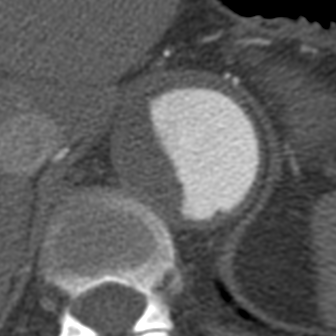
Axial CT angiogram image of the aorta.
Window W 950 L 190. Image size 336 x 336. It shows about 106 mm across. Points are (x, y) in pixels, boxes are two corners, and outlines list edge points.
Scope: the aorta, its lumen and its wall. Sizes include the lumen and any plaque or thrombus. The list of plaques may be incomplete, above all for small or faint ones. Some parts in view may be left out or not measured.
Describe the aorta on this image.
Aorta (125, 85)-(256, 218): aneurysmal, 44 x 41 mm. Contrast-filled lumen: outline (175, 89) (202, 89) (228, 98) (250, 122) (256, 140) (256, 171) (243, 197) (228, 210) (211, 205) (213, 212) (205, 218) (183, 214) (187, 196) (178, 179) (182, 170) (153, 122) (151, 108), on the left side. Non-calcified wall material: outline (155, 91) (162, 94) (152, 102) (152, 122) (162, 138) (160, 143) (177, 168) (177, 179) (186, 197) (179, 218) (154, 208) (140, 194) (125, 167) (127, 124) (138, 104), along the right wall.